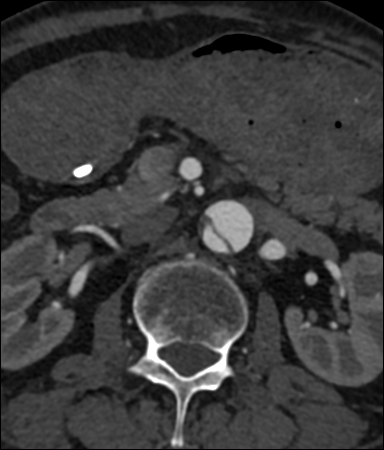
Axial CT angiogram image of the abdomen.
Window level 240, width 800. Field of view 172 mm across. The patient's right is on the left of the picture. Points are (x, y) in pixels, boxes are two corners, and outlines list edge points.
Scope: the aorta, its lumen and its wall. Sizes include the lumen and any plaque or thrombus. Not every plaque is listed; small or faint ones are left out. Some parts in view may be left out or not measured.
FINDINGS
Abdominal aorta outline (219, 201) (242, 204) (252, 217) (251, 236) (237, 251) (215, 251) (204, 242) (204, 230) (209, 222) (207, 209): dissected, with a true and a false lumen, about 23 mm across. True lumen: (214, 242), along the right posterior wall, near 370 HU. False lumen: outline (219, 201) (242, 204) (252, 217) (251, 236) (237, 251) (234, 251) (228, 240) (221, 237) (211, 226) (213, 222) (207, 215) (207, 209), near 370 HU.
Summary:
Dissection of the abdominal aorta.